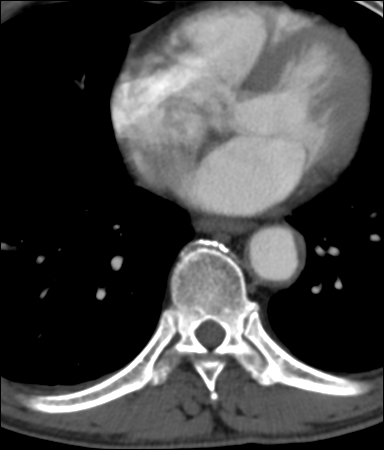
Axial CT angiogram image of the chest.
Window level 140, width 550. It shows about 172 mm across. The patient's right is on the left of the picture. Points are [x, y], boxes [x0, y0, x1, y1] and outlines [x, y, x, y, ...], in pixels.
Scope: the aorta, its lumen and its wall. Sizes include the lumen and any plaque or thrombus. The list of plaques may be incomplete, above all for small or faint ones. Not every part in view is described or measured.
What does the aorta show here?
Descending thoracic aorta [245, 224, 305, 284]: single lumen, without aneurysm or stenosis, measuring 28 by 27 mm. Contrast-filled lumen: outline [276, 227, 291, 232, 296, 251, 296, 267, 288, 278, 263, 278, 252, 266, 251, 241, 261, 230], near 260 HU. Non-calcified plaque or thrombus: [301, 250], on the left side, near 50 HU.